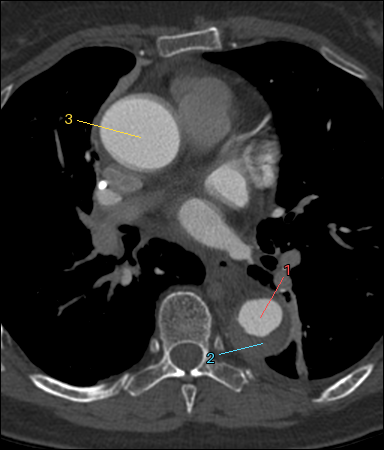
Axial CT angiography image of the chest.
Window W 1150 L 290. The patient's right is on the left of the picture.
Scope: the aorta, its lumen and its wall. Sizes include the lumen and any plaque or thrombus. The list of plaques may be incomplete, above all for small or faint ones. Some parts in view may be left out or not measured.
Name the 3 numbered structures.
1. Contrast-filled lumen of the descending aorta.
2. Wall thickening in the descending aorta.
3. Contrast-filled lumen of the ascending aorta.
Non-enhancing wall thickening of the descending aorta.